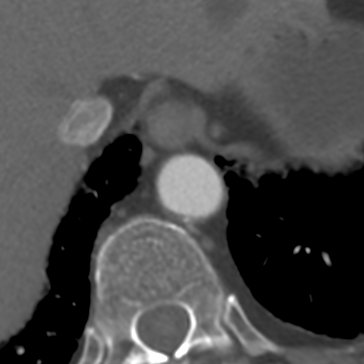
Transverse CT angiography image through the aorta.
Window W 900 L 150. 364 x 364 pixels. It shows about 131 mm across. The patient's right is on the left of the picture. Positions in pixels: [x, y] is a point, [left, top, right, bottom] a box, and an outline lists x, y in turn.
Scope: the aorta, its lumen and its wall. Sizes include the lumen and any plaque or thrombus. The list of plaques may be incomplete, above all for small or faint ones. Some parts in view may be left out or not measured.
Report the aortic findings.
Aorta: [159, 155, 222, 217]
- finding: single lumen, without aneurysm or stenosis
- size: diameter about 23 mm